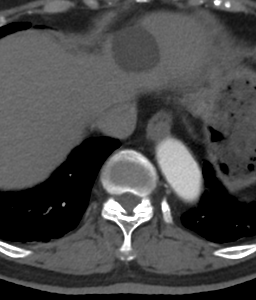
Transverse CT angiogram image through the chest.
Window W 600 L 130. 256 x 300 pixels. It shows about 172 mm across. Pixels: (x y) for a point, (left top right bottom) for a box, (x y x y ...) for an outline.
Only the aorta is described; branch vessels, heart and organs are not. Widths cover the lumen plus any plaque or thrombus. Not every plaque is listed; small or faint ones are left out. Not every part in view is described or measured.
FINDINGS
Descending thoracic aorta (158 140 199 198): not aneurysmal, dissected or narrowed, cut lengthwise, about 22 mm wide. Lumen: about 280 HU.
Conclusion:
No aneurysm, dissection or stenosis here.